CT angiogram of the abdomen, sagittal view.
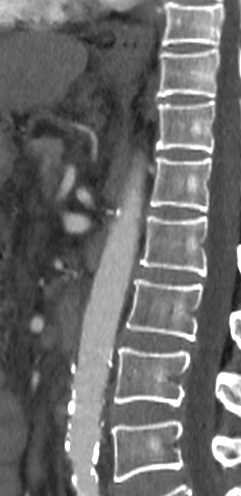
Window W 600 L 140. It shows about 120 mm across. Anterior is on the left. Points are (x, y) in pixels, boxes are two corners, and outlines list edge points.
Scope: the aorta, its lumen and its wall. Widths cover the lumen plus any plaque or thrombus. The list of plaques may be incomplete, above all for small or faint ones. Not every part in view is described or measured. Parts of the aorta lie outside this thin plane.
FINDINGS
Abdominal aorta outline (134, 172) (140, 172) (141, 180) (141, 233) (102, 390) (100, 455) (97, 463) (72, 463) (63, 447) (70, 418) (72, 367) (78, 360) (85, 314) (115, 218) (108, 212) (124, 204): not aneurysmal, dissected or narrowed, cut off-center by this plane. Calcified plaque: (67, 445); (71, 406); (73, 369); (95, 458); (110, 363); (118, 212).
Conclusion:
No aneurysm, dissection or stenosis here. Atherosclerosis, with calcified plaque.